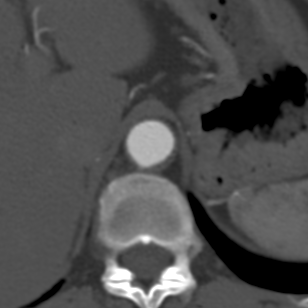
Transverse CT angiogram image through the aorta.
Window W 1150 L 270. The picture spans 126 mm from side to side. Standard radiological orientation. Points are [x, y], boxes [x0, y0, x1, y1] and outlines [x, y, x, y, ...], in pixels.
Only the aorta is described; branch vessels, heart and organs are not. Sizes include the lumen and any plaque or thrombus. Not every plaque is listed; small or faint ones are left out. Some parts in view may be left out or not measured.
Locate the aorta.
[127, 120, 175, 169].
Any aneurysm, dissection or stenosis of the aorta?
No aneurysm, dissection or stenosis.
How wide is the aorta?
About 21 mm across.
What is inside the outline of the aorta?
Contrast-filled lumen: near 500 HU. Non-calcified plaque or thrombus: [164, 163], along the left posterior wall.